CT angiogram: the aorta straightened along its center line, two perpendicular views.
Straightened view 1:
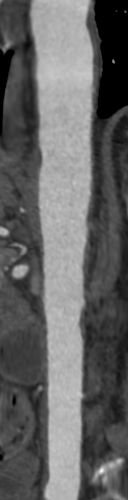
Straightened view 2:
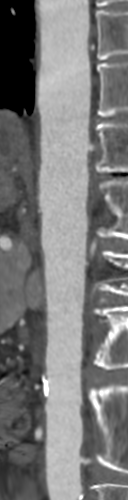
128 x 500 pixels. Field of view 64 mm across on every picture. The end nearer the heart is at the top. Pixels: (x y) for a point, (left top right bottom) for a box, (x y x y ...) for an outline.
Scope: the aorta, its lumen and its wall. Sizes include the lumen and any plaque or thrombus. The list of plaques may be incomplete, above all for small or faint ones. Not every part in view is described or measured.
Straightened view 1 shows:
Aorta from the descending thoracic part to the abdominal part (30 0 97 499): no aneurysm, dissection or stenosis, greatest width here about 30 mm.
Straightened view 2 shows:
Aorta from the descending thoracic part to the abdominal part (36 0 92 499): no aneurysm, dissection or stenosis, greatest width here about 27 mm. Calcified plaque: (46 389); (80 497).
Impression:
No aneurysm, dissection or stenosis here. Atherosclerosis, with aortic wall calcification.